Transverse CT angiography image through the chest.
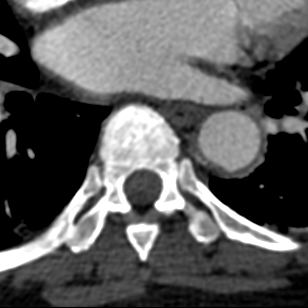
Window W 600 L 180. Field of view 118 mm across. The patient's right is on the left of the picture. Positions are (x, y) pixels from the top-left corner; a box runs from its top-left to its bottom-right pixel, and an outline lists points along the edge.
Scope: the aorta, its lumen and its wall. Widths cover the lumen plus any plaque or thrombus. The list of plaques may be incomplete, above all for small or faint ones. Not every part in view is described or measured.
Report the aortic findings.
Descending aorta (199, 112)-(259, 169): not aneurysmal, dissected or narrowed, about 23 mm across.